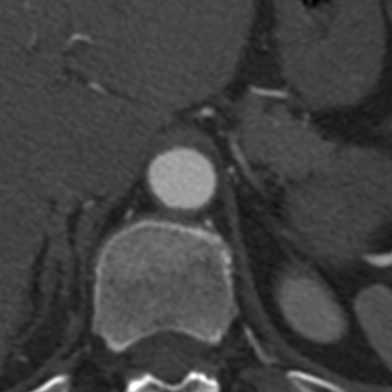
Transverse CT angiogram image through the aorta.
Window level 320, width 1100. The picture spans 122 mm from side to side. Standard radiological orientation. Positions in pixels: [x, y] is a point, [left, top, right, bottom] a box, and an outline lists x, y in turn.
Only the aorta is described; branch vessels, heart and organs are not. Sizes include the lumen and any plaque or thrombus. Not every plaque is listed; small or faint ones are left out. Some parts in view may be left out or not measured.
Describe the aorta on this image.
Aorta outline [174, 148, 192, 148, 213, 167, 216, 185, 200, 207, 168, 207, 152, 191, 148, 181, 150, 163]: single lumen, without aneurysm or stenosis, about 20 mm across.